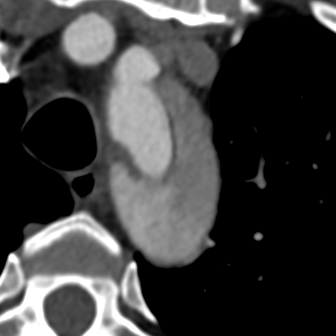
Axial CT angiography image of the upper chest.
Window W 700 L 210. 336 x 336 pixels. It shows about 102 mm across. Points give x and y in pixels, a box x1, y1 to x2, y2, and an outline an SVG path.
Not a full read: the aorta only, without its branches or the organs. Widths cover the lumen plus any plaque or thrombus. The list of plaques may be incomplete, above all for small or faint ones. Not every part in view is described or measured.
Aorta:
Aortic arch x1=109 y1=75 x2=214 y2=258: dissection, seen along its length, about 30 mm in width. True lumen: (x=137, y=117), about 350 HU. False lumen: outline M176 86L192 103L205 131V149L210 152L207 164L214 167V209L199 242L187 256L163 258L152 256L124 224L111 178L117 169L125 190L141 179L147 186H163L164 180L173 174L175 118L166 96Z, about 220 HU.
Conclusion:
Dissection of the aortic arch.